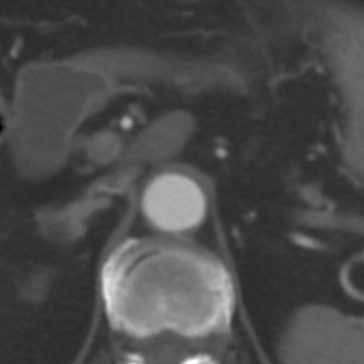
CT angiogram of the aorta, axial slice.
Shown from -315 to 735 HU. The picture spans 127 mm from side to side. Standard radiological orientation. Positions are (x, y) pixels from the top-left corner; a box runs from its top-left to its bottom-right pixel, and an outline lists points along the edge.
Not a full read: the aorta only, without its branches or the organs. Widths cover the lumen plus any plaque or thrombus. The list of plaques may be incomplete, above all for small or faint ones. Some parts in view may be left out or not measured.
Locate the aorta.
(143, 174)-(204, 230).
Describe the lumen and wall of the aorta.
Contrast-filled lumen: near 400 HU.
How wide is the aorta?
About 21 mm across.
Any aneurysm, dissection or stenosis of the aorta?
Single lumen, without aneurysm or stenosis.